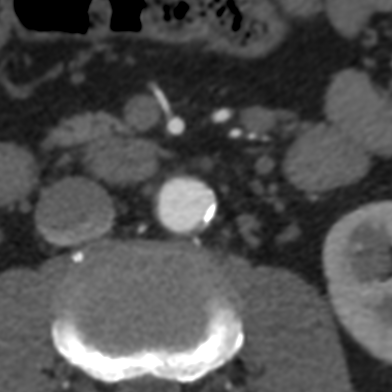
Transverse CT angiogram image through the abdomen.
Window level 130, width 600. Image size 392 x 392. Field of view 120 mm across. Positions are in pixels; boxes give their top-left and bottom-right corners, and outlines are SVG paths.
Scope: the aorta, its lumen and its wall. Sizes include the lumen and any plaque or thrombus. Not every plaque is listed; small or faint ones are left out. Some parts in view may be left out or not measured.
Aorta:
Abdominal aorta outline M175 178H196L216 194V213L196 231H175L160 218V191Z: not aneurysmal, dissected or narrowed, measuring 18 by 17 mm. Calcified plaque: (x=208, y=216), on the left side.
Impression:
No aneurysm, dissection or stenosis here. Atherosclerosis, with aortic wall calcification.